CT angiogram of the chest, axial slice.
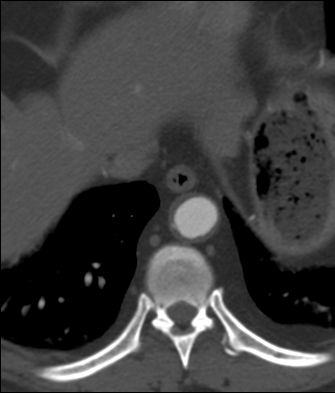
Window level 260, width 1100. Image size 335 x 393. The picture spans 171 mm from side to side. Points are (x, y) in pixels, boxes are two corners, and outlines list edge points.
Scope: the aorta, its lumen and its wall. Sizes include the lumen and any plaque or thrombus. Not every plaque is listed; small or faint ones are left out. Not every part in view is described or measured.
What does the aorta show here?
[{"segment": "descending thoracic aorta", "location": "(176, 198)-(215, 236)", "finding": "not aneurysmal, dissected or narrowed", "size": "22 x 18 mm"}]